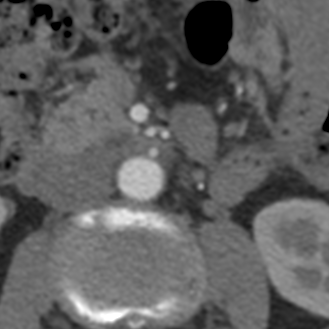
Axial CT angiogram image of the abdomen.
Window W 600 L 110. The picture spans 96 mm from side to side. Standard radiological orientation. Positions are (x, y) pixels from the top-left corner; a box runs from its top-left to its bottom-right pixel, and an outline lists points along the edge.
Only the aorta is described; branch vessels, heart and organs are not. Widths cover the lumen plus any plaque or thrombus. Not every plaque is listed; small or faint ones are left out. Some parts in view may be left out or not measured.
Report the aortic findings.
[{"segment": "abdominal aorta", "location": "(119, 159)-(160, 198)", "finding": "not aneurysmal, dissected or narrowed", "size": "12 x 12 mm"}]